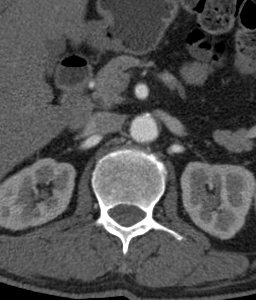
Transverse CT angiogram image through the abdomen.
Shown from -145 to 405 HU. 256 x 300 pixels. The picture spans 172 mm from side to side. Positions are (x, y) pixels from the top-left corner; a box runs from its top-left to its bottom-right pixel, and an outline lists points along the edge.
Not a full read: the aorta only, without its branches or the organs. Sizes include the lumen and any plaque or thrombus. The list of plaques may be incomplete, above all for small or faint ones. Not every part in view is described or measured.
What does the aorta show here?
Abdominal aorta outline (144, 115) (148, 115) (155, 123) (156, 135) (148, 140) (137, 140) (131, 134) (132, 123) (136, 118): single lumen, without aneurysm or stenosis, 18 x 17 mm.